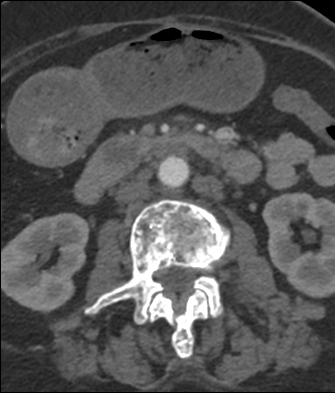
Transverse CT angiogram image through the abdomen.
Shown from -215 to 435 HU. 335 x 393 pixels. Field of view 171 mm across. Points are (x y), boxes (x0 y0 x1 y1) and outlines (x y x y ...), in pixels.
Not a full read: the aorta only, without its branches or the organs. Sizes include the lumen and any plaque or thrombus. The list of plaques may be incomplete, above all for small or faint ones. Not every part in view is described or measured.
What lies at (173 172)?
Patent lumen of the abdominal aorta.
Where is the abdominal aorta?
Outline (167 159 180 159 186 166 186 176 178 185 167 184 160 177 160 166).
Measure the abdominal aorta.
Measuring 14 by 14 mm.
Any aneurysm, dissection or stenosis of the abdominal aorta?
Not aneurysmal, dissected or narrowed.
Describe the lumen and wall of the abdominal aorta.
Patent lumen: about 250 HU.